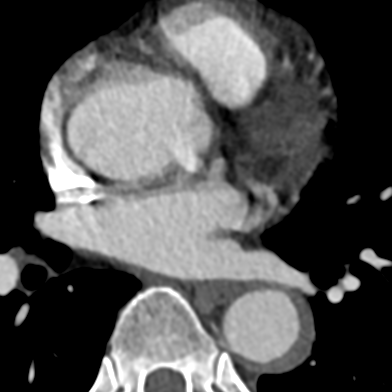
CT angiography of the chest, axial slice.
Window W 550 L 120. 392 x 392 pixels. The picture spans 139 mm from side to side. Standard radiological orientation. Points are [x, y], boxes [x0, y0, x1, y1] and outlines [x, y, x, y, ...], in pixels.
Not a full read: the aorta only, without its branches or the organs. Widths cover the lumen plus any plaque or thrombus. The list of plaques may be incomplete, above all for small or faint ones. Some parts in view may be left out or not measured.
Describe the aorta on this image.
Proximal ascending aorta [68, 69, 209, 181]: slightly wide (borderline), with no dissection or stenosis, about 38 mm wide, cut at a slant.
Descending thoracic aorta [225, 288, 313, 370]: no aneurysm, dissection or stenosis, about 30 mm across. Lumen: outline [267, 290, 282, 292, 288, 298, 296, 312, 298, 331, 286, 351, 262, 363, 231, 347, 225, 334, 225, 317, 241, 297], near 230 HU. Non-calcified wall material: outline [289, 292, 299, 297, 309, 310, 313, 323, 311, 343, 297, 363, 269, 370, 265, 364, 286, 352, 299, 331, 297, 311, 287, 296], on the left side.